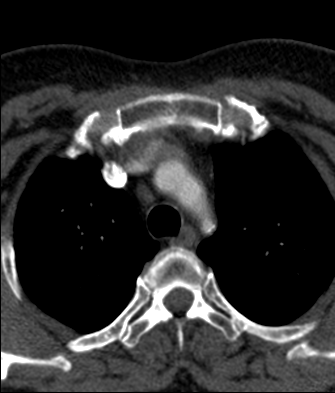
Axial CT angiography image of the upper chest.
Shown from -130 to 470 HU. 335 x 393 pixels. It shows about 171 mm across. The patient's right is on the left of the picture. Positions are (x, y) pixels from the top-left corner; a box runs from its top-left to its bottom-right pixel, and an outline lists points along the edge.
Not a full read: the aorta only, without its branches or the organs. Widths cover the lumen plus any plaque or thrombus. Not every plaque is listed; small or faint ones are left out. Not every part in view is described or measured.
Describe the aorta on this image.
Aortic arch: outline (170, 160) (179, 162) (201, 186) (205, 200) (205, 210) (201, 213) (185, 206) (169, 190) (158, 188) (155, 185) (160, 165)
- finding: single lumen, without aneurysm or stenosis
- size: only partly in this plane